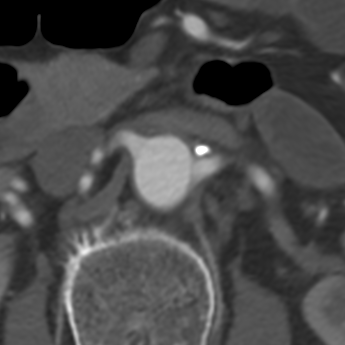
Axial CT angiogram image of the abdomen.
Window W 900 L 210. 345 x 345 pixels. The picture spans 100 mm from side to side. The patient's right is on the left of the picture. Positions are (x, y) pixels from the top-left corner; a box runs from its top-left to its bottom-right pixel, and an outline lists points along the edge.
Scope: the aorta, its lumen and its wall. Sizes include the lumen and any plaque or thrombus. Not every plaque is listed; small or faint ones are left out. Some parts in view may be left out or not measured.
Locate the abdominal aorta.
Outline (159, 135) (174, 135) (206, 158) (206, 173) (171, 207) (148, 203) (134, 182) (131, 142) (136, 137).
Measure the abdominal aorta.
Diameter about 21 mm.
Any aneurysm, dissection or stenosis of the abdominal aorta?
Not aneurysmal, dissected or narrowed.
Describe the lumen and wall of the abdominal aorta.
Patent lumen: about 370 HU.